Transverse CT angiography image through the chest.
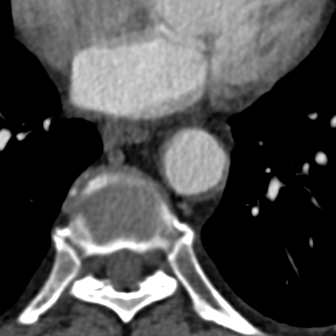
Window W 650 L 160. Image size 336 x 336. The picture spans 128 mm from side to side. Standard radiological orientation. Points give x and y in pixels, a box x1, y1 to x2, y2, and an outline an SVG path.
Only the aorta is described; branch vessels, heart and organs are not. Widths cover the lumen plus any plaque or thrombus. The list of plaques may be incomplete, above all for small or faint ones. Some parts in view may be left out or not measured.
FINDINGS
Descending thoracic aorta x1=157 y1=130 x2=225 y2=199: single lumen, without aneurysm or stenosis, 28 x 24 mm. Patent lumen: outline M185 130L207 133L225 155L218 181L195 193L177 192L166 176V151L173 139Z, about 280 HU. Non-calcified wall material: outline M173 130L178 133L163 156L165 176L162 177L157 170V148Z, along the right anterior wall; (x=205, y=194), on the posterior side.
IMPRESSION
No aneurysm, dissection or stenosis here. Atherosclerosis, with non-calcified plaque or thrombus.